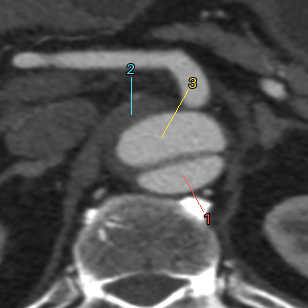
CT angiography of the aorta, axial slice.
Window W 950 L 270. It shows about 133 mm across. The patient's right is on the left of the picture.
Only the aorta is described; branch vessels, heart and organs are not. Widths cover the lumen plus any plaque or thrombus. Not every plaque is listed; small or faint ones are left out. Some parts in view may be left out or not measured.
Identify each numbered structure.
1. True lumen of the aorta.
2. Non-calcified plaque or thrombus in the aorta.
3. False lumen of the aorta.
Dissection of the aorta.